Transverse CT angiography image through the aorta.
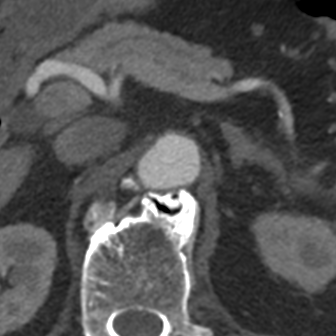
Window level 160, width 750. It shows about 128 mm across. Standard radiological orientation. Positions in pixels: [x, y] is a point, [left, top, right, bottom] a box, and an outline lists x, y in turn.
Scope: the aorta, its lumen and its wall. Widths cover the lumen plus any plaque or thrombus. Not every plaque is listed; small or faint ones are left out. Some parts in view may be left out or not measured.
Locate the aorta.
[138, 135, 199, 188].
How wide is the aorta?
Short axis about 20 mm (oblique cut).
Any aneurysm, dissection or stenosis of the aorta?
Single lumen, without aneurysm or stenosis.
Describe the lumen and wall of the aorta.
Lumen: near 280 HU.